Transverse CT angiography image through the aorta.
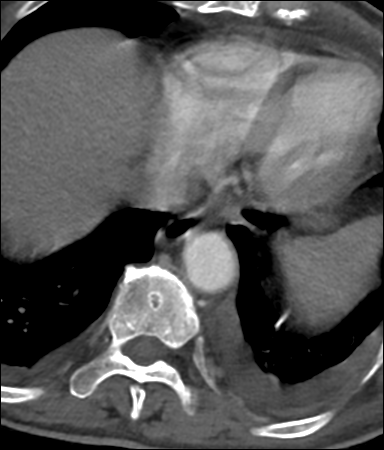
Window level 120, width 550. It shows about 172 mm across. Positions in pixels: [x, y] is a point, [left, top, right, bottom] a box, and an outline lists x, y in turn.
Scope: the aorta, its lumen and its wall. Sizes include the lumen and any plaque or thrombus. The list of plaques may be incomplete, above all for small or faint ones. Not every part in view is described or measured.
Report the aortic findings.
Aorta [183, 233, 236, 291]: no aneurysm, dissection or stenosis, measuring 28 by 24 mm. Contrast-filled lumen: about 250 HU.